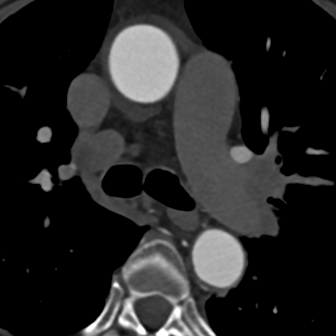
Transverse CT angiogram image through the chest.
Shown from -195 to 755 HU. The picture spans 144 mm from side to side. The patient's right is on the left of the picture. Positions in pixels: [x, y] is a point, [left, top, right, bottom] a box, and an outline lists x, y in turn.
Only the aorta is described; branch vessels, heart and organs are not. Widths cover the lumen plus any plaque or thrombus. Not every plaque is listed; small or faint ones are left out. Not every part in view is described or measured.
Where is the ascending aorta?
Outline [133, 25, 148, 25, 164, 33, 171, 41, 177, 58, 171, 86, 153, 101, 138, 101, 126, 96, 112, 77, 111, 50, 114, 41, 123, 30].
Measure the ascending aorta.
Measuring 33 by 29 mm.
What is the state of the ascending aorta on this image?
Not aneurysmal, dissected or narrowed.
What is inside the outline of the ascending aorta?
Lumen: about 480 HU.
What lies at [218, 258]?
Lumen of the descending thoracic aorta.
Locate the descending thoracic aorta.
Outline [209, 230, 219, 230, 230, 235, 243, 254, 243, 266, 229, 285, 211, 284, 201, 279, 195, 269, 193, 248, 200, 236].
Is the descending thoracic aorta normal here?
No aneurysm, dissection or stenosis.
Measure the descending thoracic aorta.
Measuring 24 by 22 mm.
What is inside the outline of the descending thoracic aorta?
Lumen: about 460 HU.